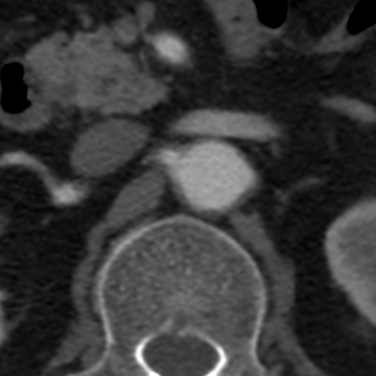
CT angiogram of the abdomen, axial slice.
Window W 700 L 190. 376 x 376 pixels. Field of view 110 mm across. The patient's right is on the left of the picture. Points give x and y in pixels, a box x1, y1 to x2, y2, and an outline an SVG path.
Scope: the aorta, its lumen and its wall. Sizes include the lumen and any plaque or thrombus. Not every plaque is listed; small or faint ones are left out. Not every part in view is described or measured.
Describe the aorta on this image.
Abdominal aorta x1=173 y1=143 x2=250 y2=209: no aneurysm, dissection or stenosis, measuring 22 by 19 mm. Patent lumen: about 270 HU.